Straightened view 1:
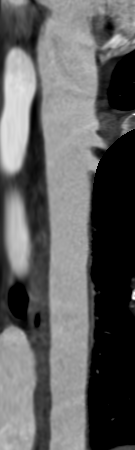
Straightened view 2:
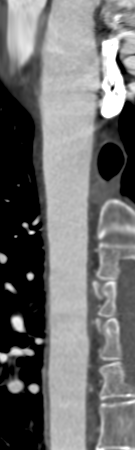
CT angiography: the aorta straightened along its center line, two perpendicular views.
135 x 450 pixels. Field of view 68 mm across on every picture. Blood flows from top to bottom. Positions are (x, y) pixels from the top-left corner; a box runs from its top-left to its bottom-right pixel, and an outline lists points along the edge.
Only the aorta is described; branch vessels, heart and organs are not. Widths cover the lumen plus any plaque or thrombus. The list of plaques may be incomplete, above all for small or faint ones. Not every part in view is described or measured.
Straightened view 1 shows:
Aorta from the ascending part to the descending thoracic part (37, 0)-(105, 449): unremarkable, greatest width here about 28 mm.
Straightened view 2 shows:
Aorta from the ascending part to the descending thoracic part (39, 0)-(100, 449): normal, greatest width here about 28 mm.
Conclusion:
Normal aorta here.